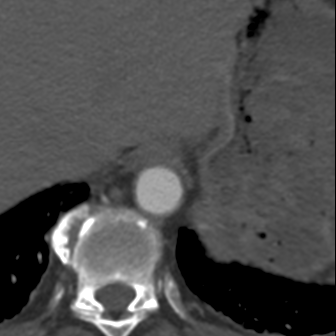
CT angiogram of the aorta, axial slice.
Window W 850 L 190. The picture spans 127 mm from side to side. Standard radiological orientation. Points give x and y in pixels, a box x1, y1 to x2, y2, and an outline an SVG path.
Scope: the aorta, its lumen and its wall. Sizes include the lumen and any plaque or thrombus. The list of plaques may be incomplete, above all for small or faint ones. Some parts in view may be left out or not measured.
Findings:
Aorta x1=138 y1=169 x2=179 y2=212: not aneurysmal, dissected or narrowed, about 17 mm across.
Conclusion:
No aneurysm, dissection or stenosis here.